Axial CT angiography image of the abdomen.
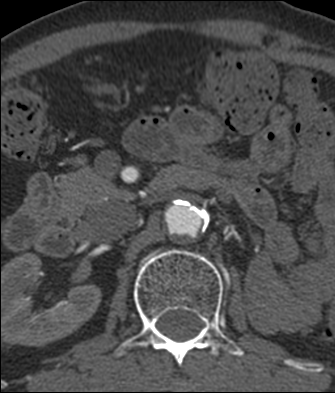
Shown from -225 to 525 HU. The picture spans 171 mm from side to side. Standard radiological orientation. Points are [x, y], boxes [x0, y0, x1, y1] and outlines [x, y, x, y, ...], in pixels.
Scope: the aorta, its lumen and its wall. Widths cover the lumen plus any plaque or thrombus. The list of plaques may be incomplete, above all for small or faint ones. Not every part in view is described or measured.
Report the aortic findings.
Abdominal aorta [164, 200, 209, 243]: not aneurysmal, dissected or narrowed, diameter about 23 mm. Lumen: [181, 220], near 310 HU. Non-calcified plaque or thrombus: outline [198, 230, 202, 235, 190, 243, 180, 243, 169, 236, 173, 233, 186, 233, 195, 237], on the posterior side. Wall calcification: [180, 202], along the anterior wall.